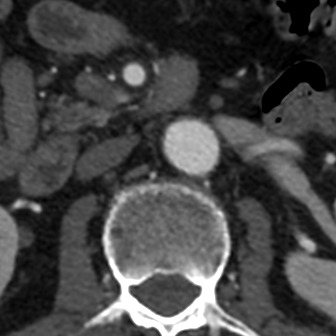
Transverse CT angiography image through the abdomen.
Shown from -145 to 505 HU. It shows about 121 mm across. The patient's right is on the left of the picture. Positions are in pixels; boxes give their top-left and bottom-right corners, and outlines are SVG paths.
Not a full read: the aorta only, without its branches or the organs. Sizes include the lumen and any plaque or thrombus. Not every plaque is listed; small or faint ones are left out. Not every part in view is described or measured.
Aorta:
Abdominal aorta x1=164 y1=119 x2=219 y2=174: not aneurysmal, dissected or narrowed, measuring 22 by 19 mm.
IMPRESSION
No aneurysm, dissection or stenosis here.